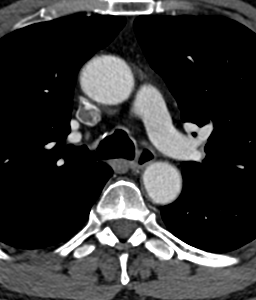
CT angiogram of the chest, axial slice.
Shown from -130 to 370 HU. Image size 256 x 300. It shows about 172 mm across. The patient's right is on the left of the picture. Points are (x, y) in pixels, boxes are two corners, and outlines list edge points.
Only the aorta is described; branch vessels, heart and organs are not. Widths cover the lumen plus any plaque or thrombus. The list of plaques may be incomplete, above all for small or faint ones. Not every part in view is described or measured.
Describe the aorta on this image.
[{"segment": "ascending aorta", "location": "(81, 56)-(133, 103)", "finding": "not aneurysmal, dissected or narrowed", "size": "diameter about 34 mm", "patent lumen": "near 240 HU"},
{"segment": "descending thoracic aorta", "location": "(142, 163)-(180, 202)", "finding": "not aneurysmal, dissected or narrowed", "size": "28 x 26 mm", "patent lumen": "near 230 HU"}]